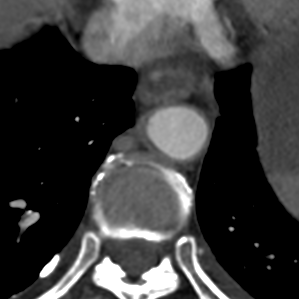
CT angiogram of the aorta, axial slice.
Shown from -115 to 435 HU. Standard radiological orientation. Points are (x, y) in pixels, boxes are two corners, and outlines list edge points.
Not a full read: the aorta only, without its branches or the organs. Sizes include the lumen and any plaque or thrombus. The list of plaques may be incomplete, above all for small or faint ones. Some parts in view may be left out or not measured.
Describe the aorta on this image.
[{"segment": "aorta", "location": "outline (169, 107) (193, 111) (205, 123) (205, 139) (186, 158) (169, 156) (148, 135) (151, 118)", "finding": "not aneurysmal, dissected or narrowed", "lumen": "about 240 HU"}]